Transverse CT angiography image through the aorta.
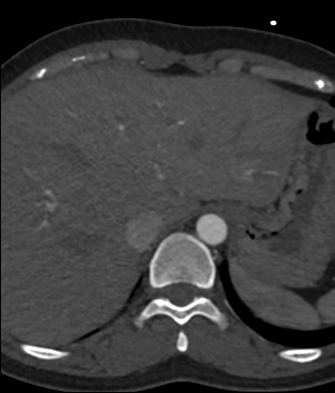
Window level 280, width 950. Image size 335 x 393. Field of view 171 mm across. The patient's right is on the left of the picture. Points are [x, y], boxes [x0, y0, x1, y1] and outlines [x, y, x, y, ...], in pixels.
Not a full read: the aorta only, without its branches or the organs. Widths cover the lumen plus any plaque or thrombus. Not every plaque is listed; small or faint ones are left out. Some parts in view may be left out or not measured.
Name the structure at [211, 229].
Contrast-filled lumen of the aorta.
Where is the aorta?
[197, 215, 226, 243].
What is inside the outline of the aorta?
Contrast-filled lumen: about 390 HU.
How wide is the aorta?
16 x 14 mm.
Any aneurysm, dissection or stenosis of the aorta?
Unremarkable.